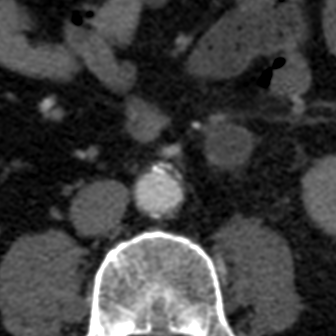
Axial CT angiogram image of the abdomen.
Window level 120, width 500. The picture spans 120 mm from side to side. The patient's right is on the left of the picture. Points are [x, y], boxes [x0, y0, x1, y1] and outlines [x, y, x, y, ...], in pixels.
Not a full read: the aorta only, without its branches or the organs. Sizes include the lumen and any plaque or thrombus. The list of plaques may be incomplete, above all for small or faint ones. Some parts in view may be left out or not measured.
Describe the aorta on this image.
Abdominal aorta [137, 164, 181, 218]: not aneurysmal, dissected or narrowed, 20 x 16 mm. Contrast-filled lumen: [152, 196]. Non-calcified wall material: [171, 211], on the left posterior side. Calcified plaque: [155, 168], along the anterior wall.